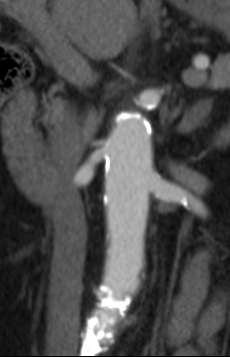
Coronal CT angiography reformat of the abdominal aorta.
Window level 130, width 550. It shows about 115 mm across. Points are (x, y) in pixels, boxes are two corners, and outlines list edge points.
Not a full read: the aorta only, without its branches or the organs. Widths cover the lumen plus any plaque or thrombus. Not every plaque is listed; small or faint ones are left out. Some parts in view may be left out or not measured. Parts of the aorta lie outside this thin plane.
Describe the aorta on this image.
Abdominal aorta outline (127, 112) (139, 113) (151, 128) (155, 178) (154, 190) (147, 193) (143, 276) (114, 323) (118, 325) (111, 341) (115, 344) (104, 345) (97, 355) (81, 355) (82, 325) (99, 308) (99, 289) (109, 258) (103, 147) (116, 126) (115, 118): not aneurysmal, dissected or narrowed, up to about 24 mm wide on this picture. Lumen: (129, 173). Non-calcified plaque or thrombus: (115, 327), about 90 HU. Wall calcification: (89, 342); (106, 199); (107, 165); (121, 305); (124, 116); (148, 127).